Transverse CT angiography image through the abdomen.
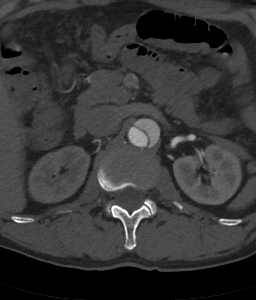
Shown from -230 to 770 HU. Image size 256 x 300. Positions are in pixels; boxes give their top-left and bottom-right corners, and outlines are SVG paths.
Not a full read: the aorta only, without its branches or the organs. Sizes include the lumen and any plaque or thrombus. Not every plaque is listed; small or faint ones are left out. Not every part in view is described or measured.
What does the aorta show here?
Abdominal aorta x1=128 y1=119 x2=159 y2=148: dissection. True lumen: outline M130 127L137 128L145 135L147 138L145 146H137L130 141L128 136V130Z, along the right posterior wall, about 410 HU. False lumen: (x=150, y=128), on the left anterior side, about 280 HU.